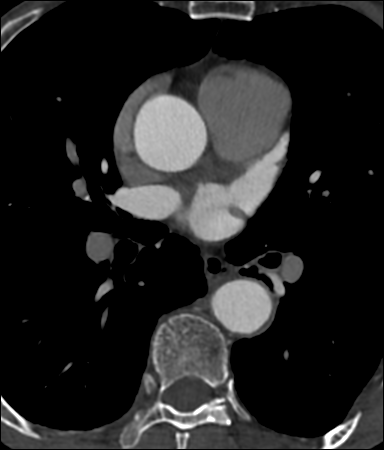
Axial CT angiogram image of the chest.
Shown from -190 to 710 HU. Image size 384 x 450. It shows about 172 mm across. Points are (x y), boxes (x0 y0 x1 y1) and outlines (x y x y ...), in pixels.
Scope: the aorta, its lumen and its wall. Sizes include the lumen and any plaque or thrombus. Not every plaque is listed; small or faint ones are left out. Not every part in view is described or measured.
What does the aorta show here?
Proximal ascending aorta: (134 96 207 173)
- finding: single lumen, without aneurysm or stenosis
- size: about 34 mm across
- patent lumen: near 450 HU
Descending aorta: (213 281 270 332)
- finding: no aneurysm, dissection or stenosis
- size: about 24 mm across